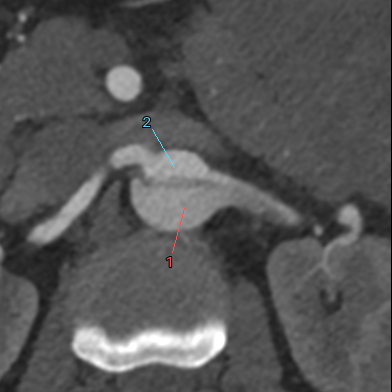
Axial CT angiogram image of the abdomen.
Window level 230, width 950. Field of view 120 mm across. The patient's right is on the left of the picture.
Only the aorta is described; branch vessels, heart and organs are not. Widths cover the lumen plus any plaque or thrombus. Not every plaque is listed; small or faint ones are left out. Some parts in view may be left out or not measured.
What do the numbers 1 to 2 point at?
1. False lumen of the abdominal aorta.
2. True lumen of the abdominal aorta.
Dissection of the abdominal aorta.